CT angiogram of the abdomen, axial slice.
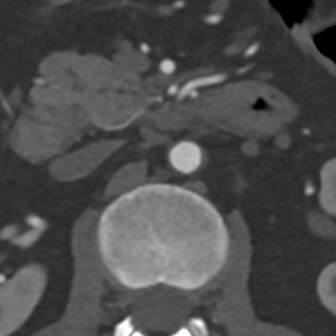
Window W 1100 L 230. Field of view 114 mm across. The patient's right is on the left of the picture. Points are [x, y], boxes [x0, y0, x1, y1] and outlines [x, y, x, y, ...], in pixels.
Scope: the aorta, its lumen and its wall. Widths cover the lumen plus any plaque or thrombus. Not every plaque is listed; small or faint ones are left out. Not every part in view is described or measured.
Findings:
Abdominal aorta [169, 143, 200, 170]: unremarkable, diameter about 10 mm.
Summary:
Normal aorta here.